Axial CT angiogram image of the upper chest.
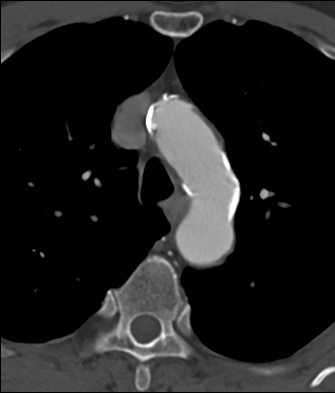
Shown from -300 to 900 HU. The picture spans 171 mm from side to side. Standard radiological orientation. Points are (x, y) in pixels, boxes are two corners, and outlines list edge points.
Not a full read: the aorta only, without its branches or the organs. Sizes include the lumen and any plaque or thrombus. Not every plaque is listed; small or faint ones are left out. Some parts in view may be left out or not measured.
Findings:
Aortic arch outline (161, 93) (175, 94) (197, 109) (197, 113) (222, 142) (232, 170) (235, 194) (232, 201) (233, 239) (231, 249) (210, 265) (190, 264) (177, 247) (176, 229) (186, 214) (189, 200) (183, 191) (181, 178) (161, 155) (159, 147) (141, 125) (143, 109) (155, 102): single lumen, without aneurysm or stenosis, cut lengthwise, about 28 mm wide. Calcified plaque: (148, 120); (164, 97); (172, 96); (189, 192); (226, 164).
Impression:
No aneurysm, dissection or stenosis here. Aortic wall calcification.